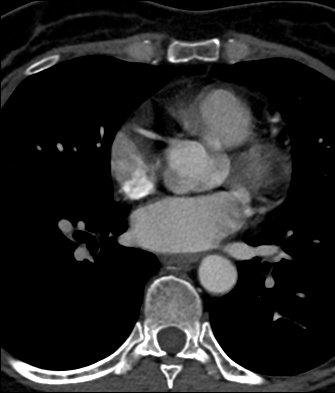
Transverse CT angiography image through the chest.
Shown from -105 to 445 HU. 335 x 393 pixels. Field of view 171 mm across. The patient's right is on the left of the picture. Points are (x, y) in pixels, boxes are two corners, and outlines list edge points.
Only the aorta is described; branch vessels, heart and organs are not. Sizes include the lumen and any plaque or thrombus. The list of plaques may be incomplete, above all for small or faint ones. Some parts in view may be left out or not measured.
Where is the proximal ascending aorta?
(173, 160).
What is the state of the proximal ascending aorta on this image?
No dissection or stenosis seen.
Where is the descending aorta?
(199, 255)-(235, 291).
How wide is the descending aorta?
20 x 18 mm.
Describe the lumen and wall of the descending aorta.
Patent lumen: about 250 HU.
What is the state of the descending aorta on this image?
Not aneurysmal, dissected or narrowed.